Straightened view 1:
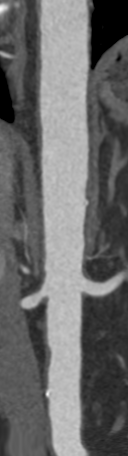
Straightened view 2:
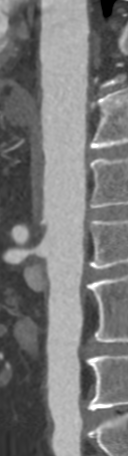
CT angiogram: the aorta straightened along its center line, two perpendicular views.
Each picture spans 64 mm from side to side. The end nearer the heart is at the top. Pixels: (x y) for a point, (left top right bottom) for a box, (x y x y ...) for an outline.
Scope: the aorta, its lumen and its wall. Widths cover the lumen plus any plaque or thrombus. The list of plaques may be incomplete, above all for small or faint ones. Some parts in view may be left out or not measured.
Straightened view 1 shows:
Aorta from the descending thoracic part to the abdominal part (40 0 88 455): single lumen, without aneurysm or stenosis, up to about 23 mm wide on this picture. Non-calcified wall material: (48 355), near 50 HU. Wall calcification: (48 393).
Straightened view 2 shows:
Aorta from the descending thoracic part to the abdominal part (36 0 89 455): single lumen, without aneurysm or stenosis, greatest width here about 24 mm. Non-calcified wall material: (50 429).
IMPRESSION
No aneurysm, dissection or stenosis here. Atherosclerosis, with calcified plaque and non-calcified plaque or thrombus.